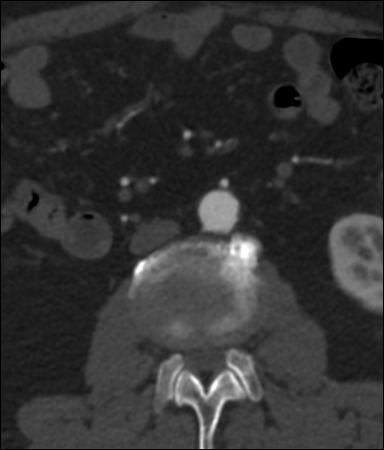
CT angiography of the abdomen, axial slice.
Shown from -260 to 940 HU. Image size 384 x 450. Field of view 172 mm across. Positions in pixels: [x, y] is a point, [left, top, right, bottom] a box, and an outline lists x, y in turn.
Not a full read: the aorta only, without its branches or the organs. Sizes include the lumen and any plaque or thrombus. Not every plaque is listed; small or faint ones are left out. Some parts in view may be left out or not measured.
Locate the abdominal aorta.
[200, 192, 239, 230].
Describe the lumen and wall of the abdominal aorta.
Patent lumen: about 490 HU.
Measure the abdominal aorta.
About 18 mm across.
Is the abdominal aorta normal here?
No aneurysm, dissection or stenosis.